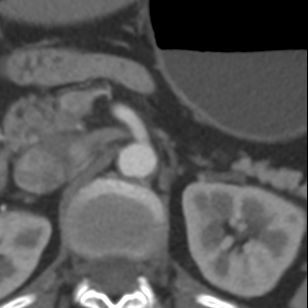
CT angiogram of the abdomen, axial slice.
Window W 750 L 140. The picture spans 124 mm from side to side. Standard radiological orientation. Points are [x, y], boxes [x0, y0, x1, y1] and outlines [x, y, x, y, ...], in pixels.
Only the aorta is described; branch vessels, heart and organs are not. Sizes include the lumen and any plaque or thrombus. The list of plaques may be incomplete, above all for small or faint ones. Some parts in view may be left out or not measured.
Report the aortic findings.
Abdominal aorta [119, 143, 155, 175]: normal, measuring 16 by 13 mm. Patent lumen: near 290 HU.